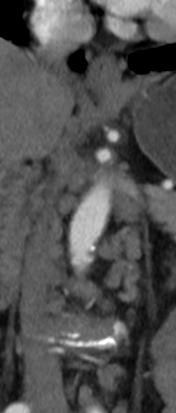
CT angiography of the abdomen, coronal view.
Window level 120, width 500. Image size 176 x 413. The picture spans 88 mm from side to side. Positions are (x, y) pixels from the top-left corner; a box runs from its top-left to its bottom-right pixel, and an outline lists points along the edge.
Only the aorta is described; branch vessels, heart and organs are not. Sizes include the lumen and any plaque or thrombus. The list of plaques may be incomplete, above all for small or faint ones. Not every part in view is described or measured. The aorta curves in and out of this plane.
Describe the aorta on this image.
Abdominal aorta: outline (98, 184) (103, 184) (109, 190) (110, 205) (107, 212) (109, 217) (98, 239) (98, 248) (94, 249) (96, 256) (91, 265) (87, 267) (84, 280) (76, 280) (71, 265) (69, 225) (77, 207)
- finding: single lumen, without aneurysm or stenosis
- size: up to about 16 mm wide on this picture
- non-calcified wall material: outline (85, 268) (87, 270) (84, 279) (77, 280) (74, 270) (82, 271); (92, 255)